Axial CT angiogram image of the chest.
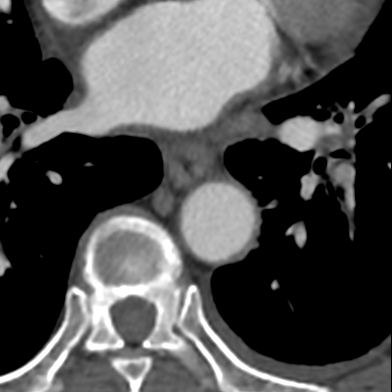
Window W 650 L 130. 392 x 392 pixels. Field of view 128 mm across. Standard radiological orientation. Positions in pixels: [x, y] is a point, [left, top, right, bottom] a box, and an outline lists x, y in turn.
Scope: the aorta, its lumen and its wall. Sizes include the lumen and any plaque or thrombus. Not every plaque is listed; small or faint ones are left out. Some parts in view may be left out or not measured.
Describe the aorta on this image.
Descending thoracic aorta [183, 183, 252, 259]: no aneurysm, dissection or stenosis, about 24 mm across.